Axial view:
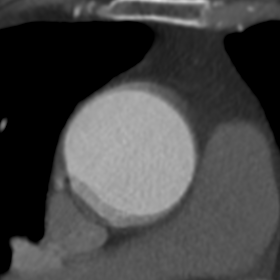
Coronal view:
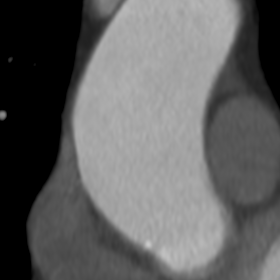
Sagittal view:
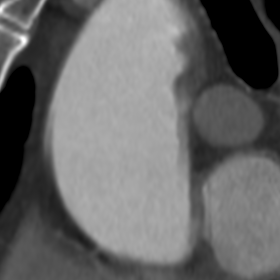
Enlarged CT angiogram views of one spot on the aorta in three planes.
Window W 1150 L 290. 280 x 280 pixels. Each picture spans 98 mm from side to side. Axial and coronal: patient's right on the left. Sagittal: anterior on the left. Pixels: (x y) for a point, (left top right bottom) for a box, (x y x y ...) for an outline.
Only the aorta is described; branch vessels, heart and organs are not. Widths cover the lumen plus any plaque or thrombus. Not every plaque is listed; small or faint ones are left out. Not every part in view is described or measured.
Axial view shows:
Ascending aorta (63 86 195 227): aneurysm, measuring 50 by 46 mm. Contrast-filled lumen: about 470 HU. Non-calcified wall material: outline (68 188 106 218 107 224 100 225 88 219 73 204), on the right posterior side.
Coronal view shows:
Ascending aorta (71 0 238 225): aneurysmal, greatest width here about 46 mm.
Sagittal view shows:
Ascending aorta (46 0 201 232): aneurysmal dilatation, greatest width here about 48 mm. Non-calcified wall material: (193 54).
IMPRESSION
Aneurysm of the ascending aorta. Non-calcified plaque or thrombus.